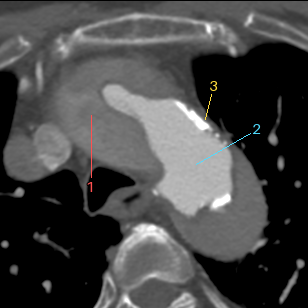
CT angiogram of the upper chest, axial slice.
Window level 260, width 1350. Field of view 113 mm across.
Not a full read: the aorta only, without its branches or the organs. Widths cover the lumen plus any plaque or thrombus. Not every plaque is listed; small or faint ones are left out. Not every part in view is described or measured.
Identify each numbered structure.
1. False lumen of the aortic arch.
2. True lumen of the aortic arch.
3. Calcified plaque in the aortic arch.
Dissection of the aortic arch. Calcified plaque.